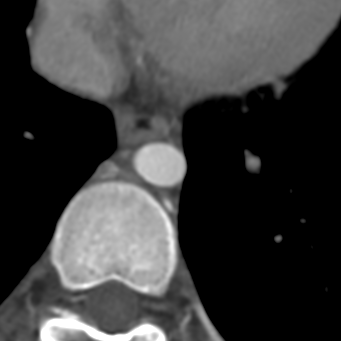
Transverse CT angiogram image through the chest.
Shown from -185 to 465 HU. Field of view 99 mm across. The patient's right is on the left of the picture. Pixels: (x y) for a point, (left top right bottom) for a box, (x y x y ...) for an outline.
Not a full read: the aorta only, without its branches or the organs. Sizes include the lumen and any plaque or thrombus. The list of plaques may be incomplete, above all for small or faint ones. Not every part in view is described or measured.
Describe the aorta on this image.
Descending aorta: (137 146 182 184)
- finding: no aneurysm, dissection or stenosis
- size: 14 x 11 mm